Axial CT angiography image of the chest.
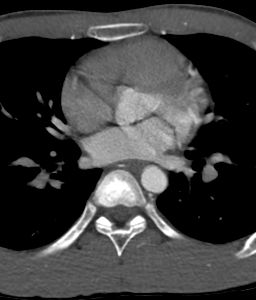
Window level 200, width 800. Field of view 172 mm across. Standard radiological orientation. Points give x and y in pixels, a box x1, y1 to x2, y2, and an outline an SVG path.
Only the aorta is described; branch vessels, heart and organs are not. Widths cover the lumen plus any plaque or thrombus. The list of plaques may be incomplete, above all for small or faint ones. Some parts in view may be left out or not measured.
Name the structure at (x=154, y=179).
Contrast-filled lumen of the descending thoracic aorta.
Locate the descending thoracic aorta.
Outline M148 166H155L164 174L166 184L161 191L154 192L148 190L142 184V173Z.
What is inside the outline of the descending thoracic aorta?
Contrast-filled lumen: about 400 HU.
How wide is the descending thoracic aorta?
Measuring 19 by 16 mm.
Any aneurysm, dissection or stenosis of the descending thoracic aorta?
Normal.